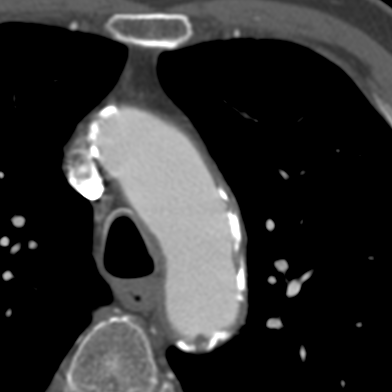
Axial CT angiography image of the upper chest.
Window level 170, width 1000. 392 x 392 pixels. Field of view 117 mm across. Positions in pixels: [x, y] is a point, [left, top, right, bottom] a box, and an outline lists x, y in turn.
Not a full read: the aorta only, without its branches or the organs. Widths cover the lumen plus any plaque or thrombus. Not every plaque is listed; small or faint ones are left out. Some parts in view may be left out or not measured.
FINDINGS
Aortic arch outline [104, 107, 136, 109, 174, 127, 188, 139, 206, 170, 226, 190, 240, 227, 244, 299, 237, 308, 235, 335, 214, 351, 187, 351, 162, 330, 166, 255, 160, 240, 137, 213, 122, 184, 102, 164, 86, 157, 86, 129]: no aneurysm, dissection or stenosis, cut lengthwise, about 24 mm wide. Non-calcified plaque or thrombus: outline [164, 315, 181, 334, 176, 342, 162, 330]; [202, 340]. Wall calcification: [108, 110]; [182, 345]; [223, 195]; [223, 336]; [235, 228]; [240, 278].
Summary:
No aneurysm, dissection or stenosis here. Calcified plaque and non-calcified plaque or thrombus.